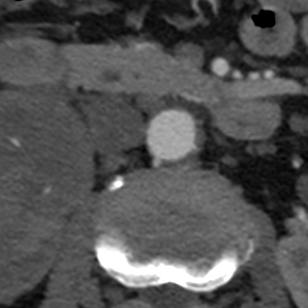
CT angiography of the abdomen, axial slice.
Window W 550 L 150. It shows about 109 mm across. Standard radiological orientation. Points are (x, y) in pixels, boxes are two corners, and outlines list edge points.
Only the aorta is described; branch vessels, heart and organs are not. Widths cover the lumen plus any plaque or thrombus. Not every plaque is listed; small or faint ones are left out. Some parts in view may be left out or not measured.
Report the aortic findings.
Abdominal aorta: (149, 111)-(192, 157)
- finding: no aneurysm, dissection or stenosis
- size: measuring 17 by 16 mm